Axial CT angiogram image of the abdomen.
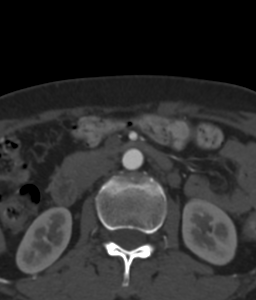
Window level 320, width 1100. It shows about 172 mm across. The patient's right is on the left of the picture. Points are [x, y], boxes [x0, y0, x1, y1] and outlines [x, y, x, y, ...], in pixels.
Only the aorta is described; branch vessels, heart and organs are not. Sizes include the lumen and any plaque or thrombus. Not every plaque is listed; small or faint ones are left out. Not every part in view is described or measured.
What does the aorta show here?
Abdominal aorta [122, 149, 142, 169]: unremarkable, measuring 15 by 14 mm. Contrast-filled lumen: about 500 HU.